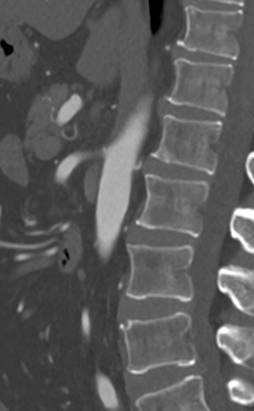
Sagittal CT angiogram reformat of the abdominal aorta.
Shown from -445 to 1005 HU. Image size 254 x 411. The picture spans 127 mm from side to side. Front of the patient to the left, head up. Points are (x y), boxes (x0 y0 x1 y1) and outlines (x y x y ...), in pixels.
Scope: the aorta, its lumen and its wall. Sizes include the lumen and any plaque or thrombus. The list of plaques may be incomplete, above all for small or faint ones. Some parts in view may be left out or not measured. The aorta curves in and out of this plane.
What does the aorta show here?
Abdominal aorta outline (138 114 146 114 146 117 134 159 137 163 130 171 126 209 110 246 102 248 98 240 96 211 100 181 106 160 103 149 113 145 125 131 131 119): no aneurysm, dissection or stenosis, cut off-center by this plane.